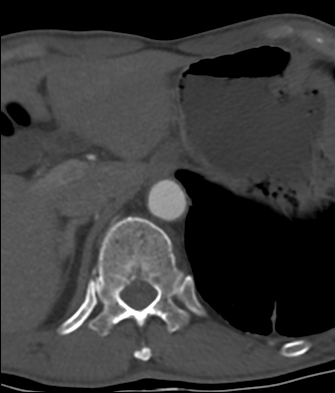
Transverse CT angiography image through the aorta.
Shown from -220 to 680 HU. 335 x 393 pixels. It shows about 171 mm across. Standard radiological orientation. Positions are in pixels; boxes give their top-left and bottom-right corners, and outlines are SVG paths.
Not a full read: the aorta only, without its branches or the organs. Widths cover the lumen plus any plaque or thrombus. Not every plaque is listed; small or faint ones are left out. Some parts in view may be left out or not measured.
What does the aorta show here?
Aorta x1=148 y1=179 x2=185 y2=219: not aneurysmal, dissected or narrowed, measuring 21 by 19 mm. Lumen: about 330 HU.